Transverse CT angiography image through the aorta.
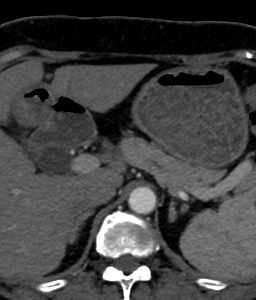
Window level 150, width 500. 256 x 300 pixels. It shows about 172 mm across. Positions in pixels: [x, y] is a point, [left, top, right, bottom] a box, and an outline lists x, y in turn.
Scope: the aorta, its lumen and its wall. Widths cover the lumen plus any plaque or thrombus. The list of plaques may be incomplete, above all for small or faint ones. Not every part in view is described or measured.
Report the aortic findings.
Aorta outline [140, 188, 148, 189, 154, 196, 152, 207, 142, 212, 138, 212, 134, 209, 130, 203, 131, 194, 136, 189]: not aneurysmal, dissected or narrowed, measuring 17 by 17 mm.